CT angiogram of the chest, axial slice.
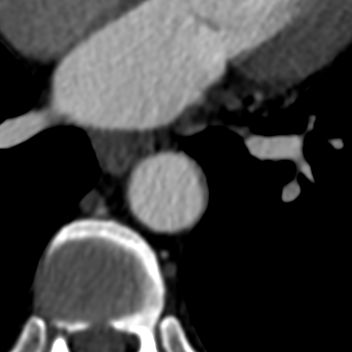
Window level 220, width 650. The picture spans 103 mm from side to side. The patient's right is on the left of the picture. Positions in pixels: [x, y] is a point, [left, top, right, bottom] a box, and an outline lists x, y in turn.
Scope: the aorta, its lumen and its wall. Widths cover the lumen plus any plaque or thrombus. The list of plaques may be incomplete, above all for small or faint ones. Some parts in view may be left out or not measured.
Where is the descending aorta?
[130, 155, 200, 230].
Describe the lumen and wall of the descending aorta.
Lumen: about 310 HU.
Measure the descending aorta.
23 x 21 mm.
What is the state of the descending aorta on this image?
Not aneurysmal, dissected or narrowed.